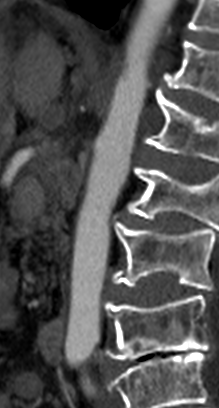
Sagittal CT angiogram reformat of the abdominal aorta.
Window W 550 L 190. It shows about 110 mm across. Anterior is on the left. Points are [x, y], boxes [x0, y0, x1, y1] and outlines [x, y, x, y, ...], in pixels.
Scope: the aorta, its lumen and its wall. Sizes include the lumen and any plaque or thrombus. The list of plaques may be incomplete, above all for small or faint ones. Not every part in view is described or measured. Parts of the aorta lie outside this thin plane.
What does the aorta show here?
Aorta from the descending thoracic part to the abdominal part outline [147, 0, 172, 1, 152, 38, 148, 39, 150, 44, 143, 59, 144, 90, 127, 169, 106, 216, 106, 255, 97, 299, 98, 338, 85, 360, 69, 360, 66, 341, 78, 224, 97, 159, 97, 141, 110, 117, 117, 85, 127, 72, 130, 46]: not aneurysmal, dissected or narrowed, only partly in this plane.